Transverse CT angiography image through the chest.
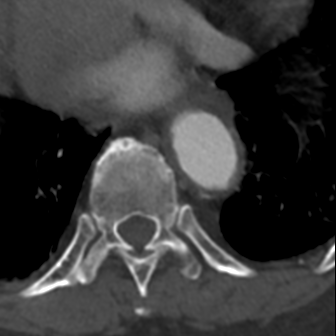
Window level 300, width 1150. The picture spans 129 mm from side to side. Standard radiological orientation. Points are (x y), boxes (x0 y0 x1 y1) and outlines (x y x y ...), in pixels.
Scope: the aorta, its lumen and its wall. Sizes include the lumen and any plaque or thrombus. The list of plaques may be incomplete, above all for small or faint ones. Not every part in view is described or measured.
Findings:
Descending thoracic aorta (172 114 235 198): single lumen, without aneurysm or stenosis, short axis about 22 mm (oblique cut).
Conclusion:
No aneurysm, dissection or stenosis here.